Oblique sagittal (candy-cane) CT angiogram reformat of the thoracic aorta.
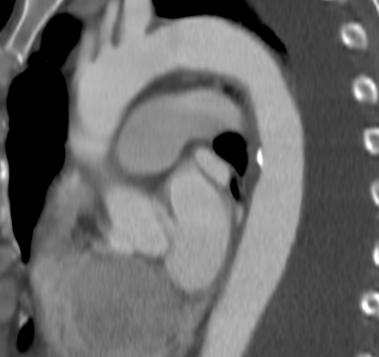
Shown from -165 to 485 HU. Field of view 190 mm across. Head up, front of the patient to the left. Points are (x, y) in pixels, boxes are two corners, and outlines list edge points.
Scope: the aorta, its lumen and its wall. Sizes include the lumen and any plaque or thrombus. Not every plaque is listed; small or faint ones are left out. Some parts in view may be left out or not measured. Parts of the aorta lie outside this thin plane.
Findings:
Proximal ascending aorta (106, 185)-(167, 214): single lumen, without aneurysm or stenosis, cut off-center by this plane.
Aorta from the ascending part to the diaphragm outline (194, 17) (222, 20) (262, 46) (278, 68) (302, 131) (302, 193) (293, 240) (240, 356) (202, 356) (261, 176) (257, 155) (263, 145) (246, 85) (218, 71) (177, 66) (153, 76) (130, 98) (100, 166) (77, 156) (70, 140) (79, 126) (81, 62) (133, 32) (151, 35): no aneurysm, dissection or stenosis, up to about 28 mm wide on this picture. Wall calcification: (259, 158).
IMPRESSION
No aneurysm, dissection or stenosis here. Aortic wall calcification.